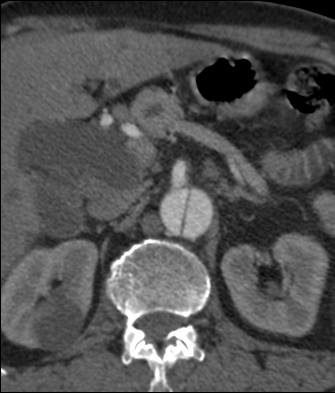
Transverse CT angiogram image through the aorta.
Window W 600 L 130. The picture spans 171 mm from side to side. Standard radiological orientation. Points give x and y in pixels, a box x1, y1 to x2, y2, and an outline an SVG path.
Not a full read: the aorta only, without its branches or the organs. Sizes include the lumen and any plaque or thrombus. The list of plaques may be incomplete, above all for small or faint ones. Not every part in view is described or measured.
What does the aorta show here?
Aorta outline M180 190L204 193L209 198L211 222L198 235L189 236L182 232H174L162 216V205L165 199Z: dissected, with a true and a false lumen, measuring 26 by 24 mm. True lumen: (x=174, y=205), on the right side. False lumen: outline M193 191L204 193L209 198L211 222L198 235L189 236L183 231L186 228L187 210L191 207L189 202Z, along the left wall, about 220 HU.